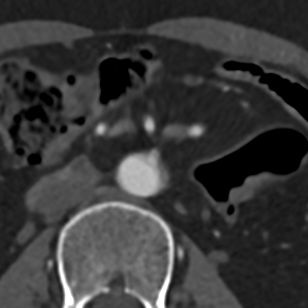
CT angiography of the abdomen, axial slice.
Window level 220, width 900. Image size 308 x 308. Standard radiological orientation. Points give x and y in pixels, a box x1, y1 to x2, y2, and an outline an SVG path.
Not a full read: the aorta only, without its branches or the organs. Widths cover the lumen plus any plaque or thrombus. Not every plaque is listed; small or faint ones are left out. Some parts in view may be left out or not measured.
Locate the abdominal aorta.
x1=120 y1=156 x2=157 y2=195.
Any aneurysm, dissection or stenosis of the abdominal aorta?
Not aneurysmal, dissected or narrowed.
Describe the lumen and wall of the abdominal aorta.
Patent lumen: about 420 HU.